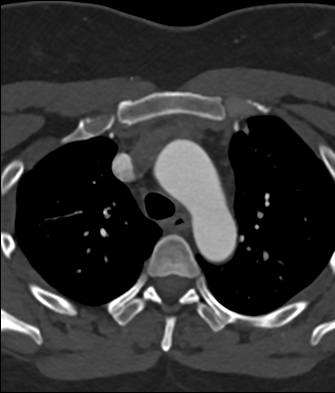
Transverse CT angiography image through the upper chest.
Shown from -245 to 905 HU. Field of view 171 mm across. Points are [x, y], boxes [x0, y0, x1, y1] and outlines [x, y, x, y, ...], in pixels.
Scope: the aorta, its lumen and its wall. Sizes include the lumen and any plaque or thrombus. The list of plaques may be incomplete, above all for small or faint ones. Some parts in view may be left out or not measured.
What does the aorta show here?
Aortic arch outline [178, 140, 195, 144, 206, 155, 214, 169, 224, 206, 235, 229, 233, 246, 222, 258, 209, 258, 202, 252, 195, 237, 194, 216, 189, 207, 170, 193, 156, 175, 156, 165, 162, 151, 169, 144]: unremarkable, cut lengthwise, about 26 mm wide.